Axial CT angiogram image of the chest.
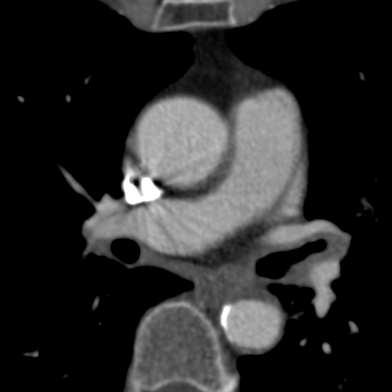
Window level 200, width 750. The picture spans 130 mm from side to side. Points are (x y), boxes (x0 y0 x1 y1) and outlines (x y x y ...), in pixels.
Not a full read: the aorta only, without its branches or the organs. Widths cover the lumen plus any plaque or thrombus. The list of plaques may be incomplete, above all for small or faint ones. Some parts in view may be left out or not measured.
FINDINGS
Ascending aorta (139 99 225 181): single lumen, without aneurysm or stenosis, 29 x 28 mm.
Descending aorta (220 289 281 350): not aneurysmal, dissected or narrowed, measuring 21 by 20 mm. Lumen: outline (238 301 259 301 277 311 277 334 267 346 242 346 234 341 230 317 236 314). Non-calcified wall material: outline (244 289 263 291 274 303 232 302 232 295), along the anterior wall. Wall calcification: (226 310), on the right side.
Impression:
No aneurysm, dissection or stenosis here. Atherosclerosis, with calcified plaque and non-calcified plaque or thrombus.